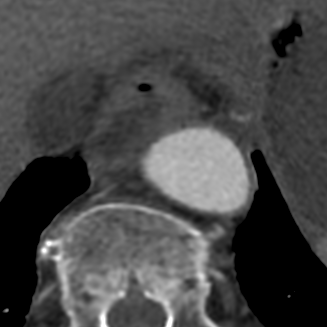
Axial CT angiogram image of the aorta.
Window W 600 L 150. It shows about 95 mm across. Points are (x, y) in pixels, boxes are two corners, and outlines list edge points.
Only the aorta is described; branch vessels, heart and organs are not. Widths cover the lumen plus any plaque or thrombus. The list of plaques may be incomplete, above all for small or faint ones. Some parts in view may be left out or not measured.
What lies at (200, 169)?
Lumen of the aorta.
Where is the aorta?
Outline (186, 129) (212, 131) (238, 151) (247, 176) (247, 192) (234, 209) (191, 206) (172, 197) (149, 176) (147, 159) (151, 150) (163, 138).
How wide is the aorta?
Short axis about 22 mm (oblique cut).
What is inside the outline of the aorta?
Lumen: near 260 HU.
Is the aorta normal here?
No aneurysm, dissection or stenosis.